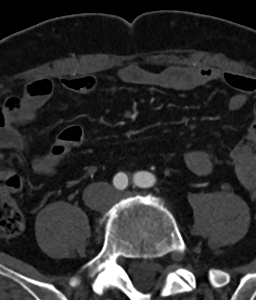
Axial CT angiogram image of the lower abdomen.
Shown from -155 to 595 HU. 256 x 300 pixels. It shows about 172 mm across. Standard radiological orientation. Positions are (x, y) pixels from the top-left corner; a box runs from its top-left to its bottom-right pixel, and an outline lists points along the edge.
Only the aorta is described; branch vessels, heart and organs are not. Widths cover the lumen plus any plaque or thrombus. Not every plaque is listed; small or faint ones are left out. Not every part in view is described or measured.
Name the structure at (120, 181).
Patent lumen of the right iliac artery.
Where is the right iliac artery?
(114, 173)-(127, 188).
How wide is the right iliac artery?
About 9 mm wide, cut at a slant.
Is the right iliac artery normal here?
Not aneurysmal, dissected or narrowed.
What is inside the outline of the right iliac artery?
Patent lumen: about 320 HU.
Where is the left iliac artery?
(134, 172)-(153, 186).
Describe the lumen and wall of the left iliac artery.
Patent lumen: near 320 HU.
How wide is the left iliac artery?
Short axis about 10 mm (oblique cut).
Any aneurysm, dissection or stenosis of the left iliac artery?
No aneurysm, dissection or stenosis.